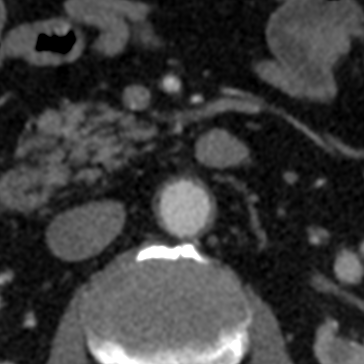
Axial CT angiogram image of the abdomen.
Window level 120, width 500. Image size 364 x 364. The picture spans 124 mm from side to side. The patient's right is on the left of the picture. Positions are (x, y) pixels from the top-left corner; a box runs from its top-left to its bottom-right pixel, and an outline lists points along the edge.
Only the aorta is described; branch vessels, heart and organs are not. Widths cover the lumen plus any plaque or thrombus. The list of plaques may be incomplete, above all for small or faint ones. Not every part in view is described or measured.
FINDINGS
Abdominal aorta (159, 181)-(209, 237): not aneurysmal, dissected or narrowed, 19 x 17 mm.
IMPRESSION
No aneurysm, dissection or stenosis here.